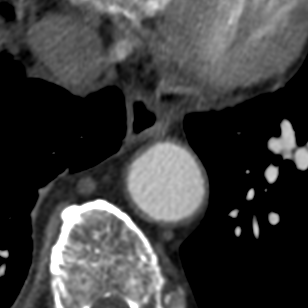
CT angiogram of the chest, axial slice.
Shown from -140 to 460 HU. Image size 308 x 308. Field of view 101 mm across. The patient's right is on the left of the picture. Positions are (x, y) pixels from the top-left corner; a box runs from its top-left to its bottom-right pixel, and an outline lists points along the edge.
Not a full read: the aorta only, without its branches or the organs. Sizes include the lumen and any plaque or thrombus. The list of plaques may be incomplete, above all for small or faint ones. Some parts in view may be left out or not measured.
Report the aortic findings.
Descending aorta outline (159, 141) (185, 147) (196, 158) (204, 180) (200, 205) (175, 224) (150, 222) (138, 216) (123, 195) (123, 171) (130, 157) (138, 149): not aneurysmal, dissected or narrowed, 28 x 27 mm.